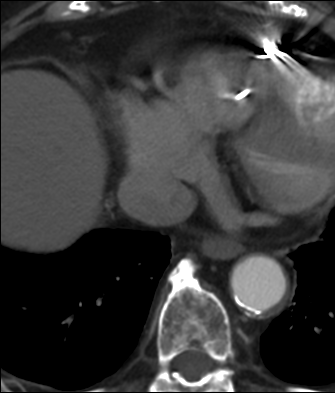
Transverse CT angiogram image through the aorta.
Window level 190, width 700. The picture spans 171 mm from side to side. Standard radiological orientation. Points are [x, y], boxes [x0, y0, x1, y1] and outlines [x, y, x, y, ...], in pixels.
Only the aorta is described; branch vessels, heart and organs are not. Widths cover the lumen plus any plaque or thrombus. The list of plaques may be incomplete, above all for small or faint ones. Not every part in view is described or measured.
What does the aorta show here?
Aorta [233, 258, 283, 313]: not aneurysmal, dissected or narrowed, diameter about 28 mm. Patent lumen: near 290 HU. Wall calcification: [237, 300], on the right posterior side.